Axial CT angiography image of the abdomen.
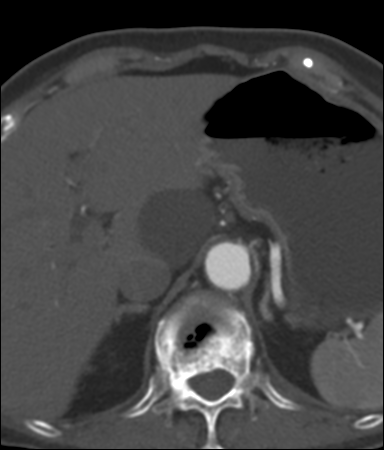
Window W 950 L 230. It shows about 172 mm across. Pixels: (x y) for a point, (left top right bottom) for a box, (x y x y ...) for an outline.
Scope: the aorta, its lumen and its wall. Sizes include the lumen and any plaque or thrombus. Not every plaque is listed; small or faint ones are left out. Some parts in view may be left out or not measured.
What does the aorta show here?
Abdominal aorta (206 242 249 290): single lumen, without aneurysm or stenosis, about 21 mm across.